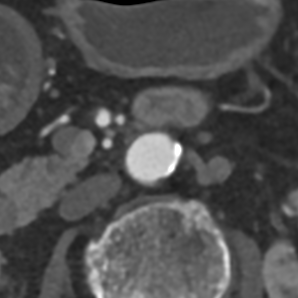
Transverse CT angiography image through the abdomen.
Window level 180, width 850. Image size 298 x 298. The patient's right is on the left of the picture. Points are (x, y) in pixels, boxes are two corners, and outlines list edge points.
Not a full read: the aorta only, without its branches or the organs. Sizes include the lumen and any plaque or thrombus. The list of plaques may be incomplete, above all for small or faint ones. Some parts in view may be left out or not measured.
FINDINGS
Abdominal aorta (127, 134)-(181, 181): no aneurysm, dissection or stenosis. Wall calcification: (178, 149), along the left wall.
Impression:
No aneurysm, dissection or stenosis here. Atherosclerosis, with aortic wall calcification.